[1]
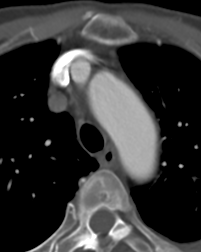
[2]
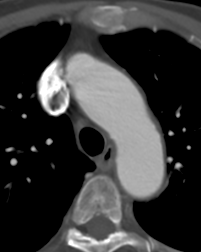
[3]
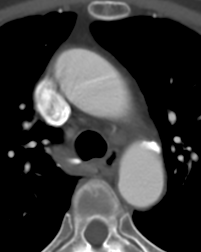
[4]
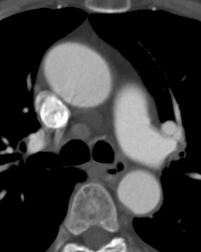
Axial CT angiogram series of the aorta from top to bottom.
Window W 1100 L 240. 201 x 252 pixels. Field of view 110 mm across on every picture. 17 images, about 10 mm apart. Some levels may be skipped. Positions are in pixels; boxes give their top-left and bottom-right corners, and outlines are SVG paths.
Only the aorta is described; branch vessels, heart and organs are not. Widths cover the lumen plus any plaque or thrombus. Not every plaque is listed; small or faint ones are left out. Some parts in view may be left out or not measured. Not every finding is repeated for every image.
Image 2. Aortic arch outline M79 54L88 55L114 68L126 77L140 96L148 119L156 126L161 144L163 171L157 189L148 195L131 194L122 185L116 165V142L104 127L87 114L79 104L73 87L67 81V64L74 56Z: not aneurysmal, dissected or narrowed, cut lengthwise, about 29 mm wide.
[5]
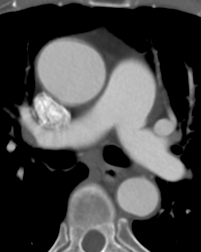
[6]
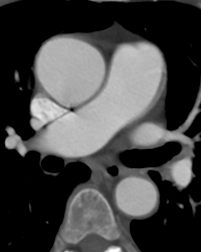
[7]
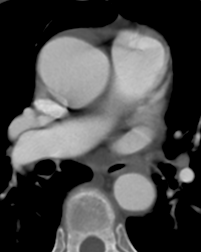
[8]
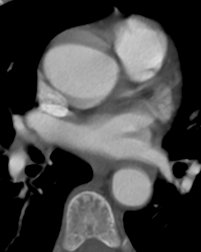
Image 8. Descending aorta outline M125 169L139 171L147 177L150 183L148 195L137 205L123 203L114 194V176L118 171Z: no aneurysm, dissection or stenosis, measuring 22 by 20 mm.
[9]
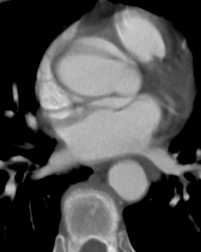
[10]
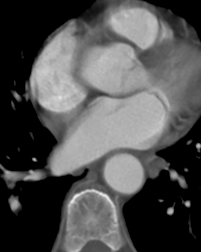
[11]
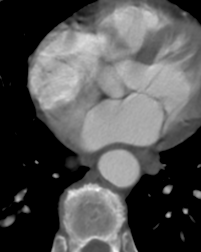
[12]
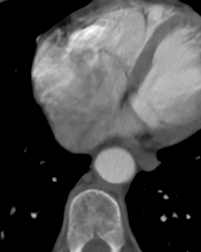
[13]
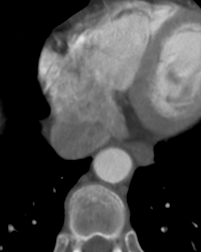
Image 10. Descending aorta outline M120 154L131 155L140 164L142 178L140 185L134 191L116 190L105 179L106 163L115 155Z: no aneurysm, dissection or stenosis, about 21 mm across.
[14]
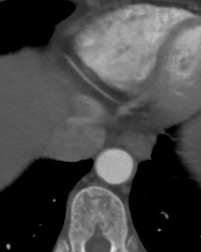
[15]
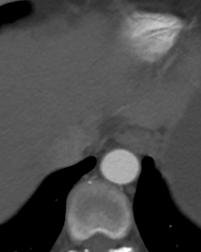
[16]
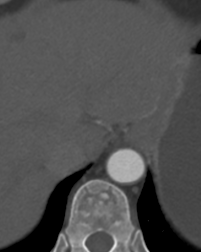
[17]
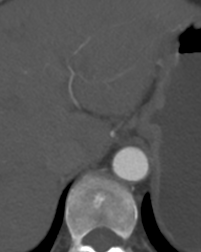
Image 16. Aorta outline M120 149H131L142 159V173L131 183L114 179L108 170L110 158Z: no aneurysm, dissection or stenosis, 20 x 19 mm.
Summary:
Borderline calibre of the ascending aorta, seen from images 5 to 6. In the parts described, no dissection or stenosis on these images. Atherosclerosis, with aortic wall calcification.